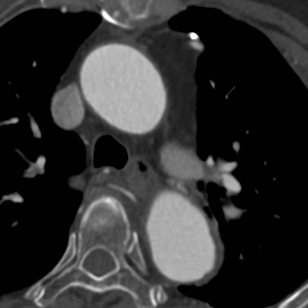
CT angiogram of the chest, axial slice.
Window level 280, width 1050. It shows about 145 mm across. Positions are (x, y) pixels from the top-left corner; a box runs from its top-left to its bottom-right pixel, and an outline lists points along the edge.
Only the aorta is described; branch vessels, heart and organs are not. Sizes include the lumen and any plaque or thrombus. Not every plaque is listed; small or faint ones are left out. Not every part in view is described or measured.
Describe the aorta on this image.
[{"segment": "ascending aorta", "location": "(80, 43)-(166, 133)", "finding": "slightly wide (borderline), with no dissection or stenosis", "size": "short axis about 35 mm (oblique cut)", "lumen": "about 490 HU"},
{"segment": "descending thoracic aorta", "location": "(147, 192)-(214, 282)", "finding": "single lumen, without aneurysm or stenosis", "size": "about 30 mm wide, cut at a slant"}]